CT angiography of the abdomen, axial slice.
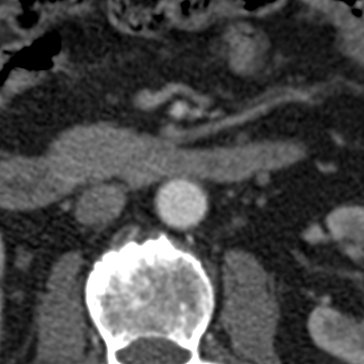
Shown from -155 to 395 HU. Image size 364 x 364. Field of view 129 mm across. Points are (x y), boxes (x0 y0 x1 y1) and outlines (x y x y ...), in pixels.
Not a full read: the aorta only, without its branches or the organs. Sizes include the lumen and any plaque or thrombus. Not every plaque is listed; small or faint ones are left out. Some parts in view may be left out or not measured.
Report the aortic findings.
Abdominal aorta: (158 179 204 226)
- finding: single lumen, without aneurysm or stenosis
- size: about 17 mm across